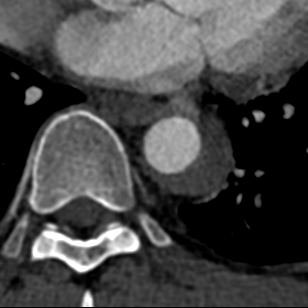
Transverse CT angiography image through the chest.
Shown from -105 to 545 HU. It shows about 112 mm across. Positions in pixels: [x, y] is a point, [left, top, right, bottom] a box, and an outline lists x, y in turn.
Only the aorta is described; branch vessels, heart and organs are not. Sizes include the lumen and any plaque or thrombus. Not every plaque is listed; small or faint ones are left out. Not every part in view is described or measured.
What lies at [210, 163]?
Wall thickening in the descending aorta.
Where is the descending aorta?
[144, 116, 230, 191].
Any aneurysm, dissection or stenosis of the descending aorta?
Non-enhancing wall thickening beside the lumen.
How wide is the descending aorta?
32 x 28 mm.
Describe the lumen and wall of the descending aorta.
Patent lumen: outline [173, 116, 187, 118, 195, 126, 199, 150, 181, 171, 164, 173, 146, 159, 144, 138, 158, 122], along the right anterior wall, 45% of the cross-section. Wall thickening: outline [199, 116, 209, 116, 223, 128, 224, 140, 230, 148, 230, 166, 210, 187, 180, 191, 163, 182, 154, 172, 182, 172, 196, 158, 200, 150, 200, 135, 193, 120], along the left posterior wall.